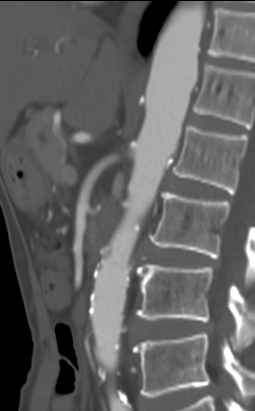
Sagittal CT angiogram reformat of the abdominal aorta.
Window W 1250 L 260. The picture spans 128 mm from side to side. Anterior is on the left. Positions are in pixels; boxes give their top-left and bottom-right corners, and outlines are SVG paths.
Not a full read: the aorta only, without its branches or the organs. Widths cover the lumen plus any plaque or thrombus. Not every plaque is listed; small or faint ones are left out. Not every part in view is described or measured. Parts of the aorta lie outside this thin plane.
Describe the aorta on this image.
Aorta from the descending thoracic part to the abdominal part outline M180 1H204L209 16L198 86L131 252V286L111 375L118 388L104 389V373L90 348L93 275L124 216L133 167L125 156L143 123L141 101L153 54Z: no aneurysm, dissection or stenosis, greatest width here about 24 mm. Non-calcified wall material: (x=109, y=383); (x=144, y=223); (x=203, y=38). Calcified plaque: (x=91, y=311); (x=96, y=273); (x=116, y=346); (x=133, y=144); (x=142, y=100); (x=170, y=161).